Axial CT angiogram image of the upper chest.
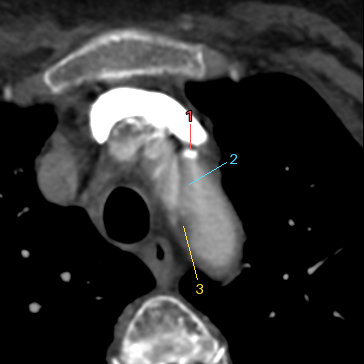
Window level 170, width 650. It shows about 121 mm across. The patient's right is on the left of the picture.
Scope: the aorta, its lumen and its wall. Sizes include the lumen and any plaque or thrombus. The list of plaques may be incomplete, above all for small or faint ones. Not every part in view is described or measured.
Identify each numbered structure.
1. Calcified plaque in the aortic arch.
2. Lumen of the aortic arch.
3. Non-calcified plaque or thrombus in the aortic arch.
No aneurysm, dissection or stenosis here. Atherosclerosis, with calcified plaque and non-calcified plaque or thrombus.